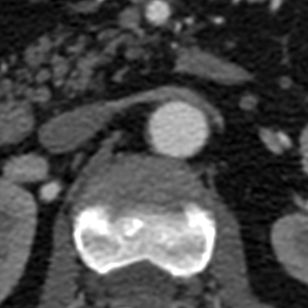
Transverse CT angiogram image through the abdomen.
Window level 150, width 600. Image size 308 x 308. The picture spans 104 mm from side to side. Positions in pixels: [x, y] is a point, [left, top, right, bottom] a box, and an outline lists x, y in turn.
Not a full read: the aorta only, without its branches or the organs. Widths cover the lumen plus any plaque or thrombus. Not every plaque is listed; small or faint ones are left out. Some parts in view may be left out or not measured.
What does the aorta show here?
Abdominal aorta [150, 102, 206, 155]: no aneurysm, dissection or stenosis, 19 x 18 mm. Contrast-filled lumen: near 270 HU.